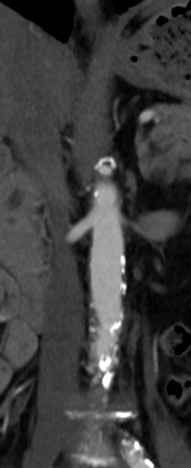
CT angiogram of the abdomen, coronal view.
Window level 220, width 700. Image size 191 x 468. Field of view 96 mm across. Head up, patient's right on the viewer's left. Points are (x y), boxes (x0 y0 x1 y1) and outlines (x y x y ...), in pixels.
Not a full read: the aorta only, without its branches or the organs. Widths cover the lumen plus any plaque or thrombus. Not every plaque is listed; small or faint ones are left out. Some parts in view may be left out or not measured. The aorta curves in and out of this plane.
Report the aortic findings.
[{"segment": "abdominal aorta", "location": "(88 183 126 387)", "finding": "no aneurysm, dissection or stenosis", "size": "up to about 18 mm wide on this picture", "lumen": "(106 257)", "wall calcification": "(96 193); (103 365); (116 325); (122 259); (123 286)"}]